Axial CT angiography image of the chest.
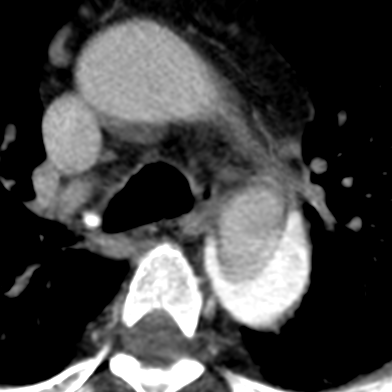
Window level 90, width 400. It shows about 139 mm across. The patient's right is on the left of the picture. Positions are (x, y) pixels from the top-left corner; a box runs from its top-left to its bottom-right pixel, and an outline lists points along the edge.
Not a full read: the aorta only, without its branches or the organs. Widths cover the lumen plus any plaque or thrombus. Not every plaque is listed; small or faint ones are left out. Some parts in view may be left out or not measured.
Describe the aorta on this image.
Descending thoracic aorta (204, 185)-(307, 326): dissection, with two lumens, short axis about 36 mm (oblique cut). True lumen: outline (251, 190) (257, 194) (267, 190) (281, 208) (260, 223) (267, 234) (282, 230) (281, 253) (265, 275) (240, 278) (229, 270) (231, 259) (221, 251) (225, 236) (221, 225) (223, 213) (236, 197) (250, 196), on the anterior side, about 170 HU. False lumen: outline (290, 211) (295, 211) (302, 223) (307, 247) (307, 282) (302, 293) (271, 324) (246, 324) (234, 318) (215, 295) (212, 280) (204, 267) (204, 247) (208, 239) (214, 242) (216, 259) (225, 274) (240, 279) (265, 276) (280, 259) (282, 234), along the posterior wall, near 280 HU. Non-calcified plaque or thrombus: (217, 235), on the right anterior side.